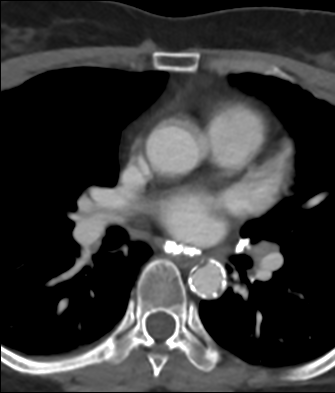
Transverse CT angiography image through the chest.
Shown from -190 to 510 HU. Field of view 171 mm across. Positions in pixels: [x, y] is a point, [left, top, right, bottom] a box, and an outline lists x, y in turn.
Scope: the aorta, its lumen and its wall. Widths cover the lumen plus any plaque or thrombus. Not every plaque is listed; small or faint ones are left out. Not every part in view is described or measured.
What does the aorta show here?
Descending aorta: [189, 261, 227, 298]
- finding: no aneurysm, dissection or stenosis
- size: diameter about 20 mm
- lumen: outline [209, 263, 219, 268, 224, 279, 222, 283, 218, 284, 213, 294, 207, 295, 197, 290, 197, 286, 193, 283, 193, 274, 197, 268, 201, 269]
- calcified plaque: [190, 280], along the right wall; [192, 287], along the right posterior wall; [203, 295], on the posterior side; [214, 294], on the left posterior side; [224, 283], along the left wall